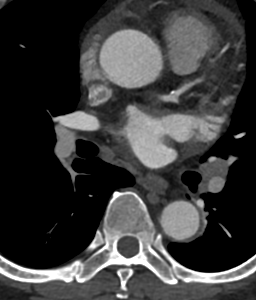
Transverse CT angiogram image through the chest.
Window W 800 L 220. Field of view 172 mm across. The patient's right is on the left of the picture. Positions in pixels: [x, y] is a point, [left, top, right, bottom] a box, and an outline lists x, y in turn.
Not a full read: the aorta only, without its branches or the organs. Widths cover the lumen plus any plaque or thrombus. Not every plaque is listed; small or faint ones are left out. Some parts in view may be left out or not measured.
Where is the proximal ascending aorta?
[100, 30, 161, 86].
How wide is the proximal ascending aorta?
About 40 mm across.
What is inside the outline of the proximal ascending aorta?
Patent lumen: about 330 HU.
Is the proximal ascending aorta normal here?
Mildly dilated; no dissection or stenosis.
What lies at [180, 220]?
Patent lumen of the descending thoracic aorta.
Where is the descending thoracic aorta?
[162, 202, 202, 240].
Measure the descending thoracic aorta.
About 27 mm across.
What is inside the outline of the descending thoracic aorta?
Patent lumen: about 320 HU.
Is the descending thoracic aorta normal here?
No aneurysm, dissection or stenosis.